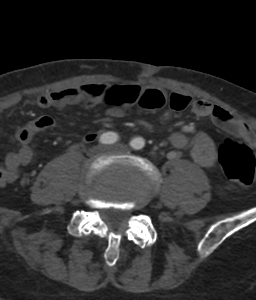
Axial CT angiogram image of the lower abdomen.
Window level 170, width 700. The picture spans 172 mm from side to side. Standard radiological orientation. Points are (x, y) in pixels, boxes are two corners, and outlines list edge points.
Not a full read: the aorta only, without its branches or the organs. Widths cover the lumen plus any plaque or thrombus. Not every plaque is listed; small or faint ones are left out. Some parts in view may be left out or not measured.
FINDINGS
Left iliac artery (131, 138)-(140, 148): not aneurysmal, dissected or narrowed, about 7 mm wide, cut at a slant.
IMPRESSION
No aneurysm, dissection or stenosis here.